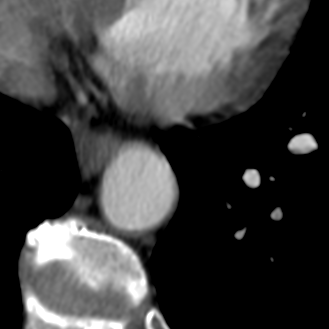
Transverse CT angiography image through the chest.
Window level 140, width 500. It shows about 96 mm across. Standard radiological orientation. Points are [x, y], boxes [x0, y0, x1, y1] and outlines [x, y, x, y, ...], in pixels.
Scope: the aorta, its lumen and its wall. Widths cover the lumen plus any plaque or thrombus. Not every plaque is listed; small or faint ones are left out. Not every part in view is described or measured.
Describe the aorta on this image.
Descending thoracic aorta [103, 145, 171, 227]: no aneurysm, dissection or stenosis, measuring 24 by 20 mm. Patent lumen: about 240 HU.